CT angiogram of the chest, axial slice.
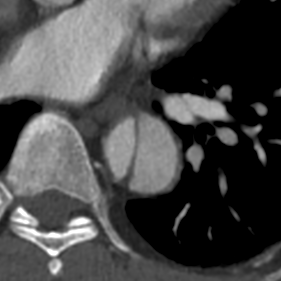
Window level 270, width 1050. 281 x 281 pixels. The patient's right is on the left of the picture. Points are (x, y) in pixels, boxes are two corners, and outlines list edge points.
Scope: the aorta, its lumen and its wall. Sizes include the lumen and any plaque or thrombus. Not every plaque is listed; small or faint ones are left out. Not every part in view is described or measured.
Findings:
Descending aorta (105, 114)-(178, 191): dissection. True lumen: outline (128, 116) (134, 119) (134, 135) (138, 136) (138, 142) (134, 146) (127, 172) (117, 179) (105, 156) (105, 139), on the right side, near 390 HU. False lumen: outline (142, 114) (156, 118) (168, 130) (178, 158) (171, 181) (158, 191) (136, 191) (130, 188), on the left side, about 340 HU.
Conclusion:
Dissection of the descending aorta.